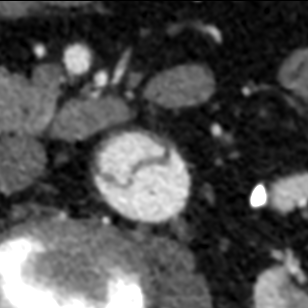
Axial CT angiography image of the abdomen.
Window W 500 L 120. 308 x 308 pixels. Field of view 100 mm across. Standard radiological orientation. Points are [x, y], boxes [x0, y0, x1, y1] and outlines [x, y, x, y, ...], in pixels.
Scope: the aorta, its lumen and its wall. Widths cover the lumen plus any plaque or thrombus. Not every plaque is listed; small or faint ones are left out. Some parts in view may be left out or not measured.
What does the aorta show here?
Abdominal aorta [99, 134, 187, 220]: dissection, with two lumens, about 25 mm wide, cut at a slant. True lumen: outline [124, 134, 147, 138, 162, 149, 162, 154, 135, 162, 129, 168, 127, 180, 119, 183, 112, 172, 101, 169, 101, 154], on the right anterior side. False lumen: [168, 185], along the left posterior wall, about 290 HU.